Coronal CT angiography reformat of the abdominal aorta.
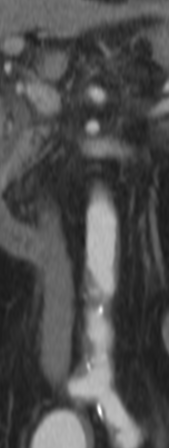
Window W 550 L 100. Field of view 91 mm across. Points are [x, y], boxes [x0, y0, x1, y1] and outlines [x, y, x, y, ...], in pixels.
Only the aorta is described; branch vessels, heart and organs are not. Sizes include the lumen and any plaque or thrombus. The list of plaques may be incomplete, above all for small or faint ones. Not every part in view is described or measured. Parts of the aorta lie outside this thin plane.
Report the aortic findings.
Abdominal aorta: outline [95, 201, 104, 201, 115, 220, 110, 269, 117, 284, 109, 309, 117, 372, 108, 380, 113, 398, 71, 391, 72, 382, 88, 374, 78, 371, 87, 358, 83, 285, 94, 276, 88, 265, 88, 214]
- finding: not aneurysmal, dissected or narrowed
- size: only partly in this plane
- patent lumen: [96, 383]; [101, 241]
- non-calcified plaque or thrombus: [83, 368]; [94, 297]
- wall calcification: [100, 310]